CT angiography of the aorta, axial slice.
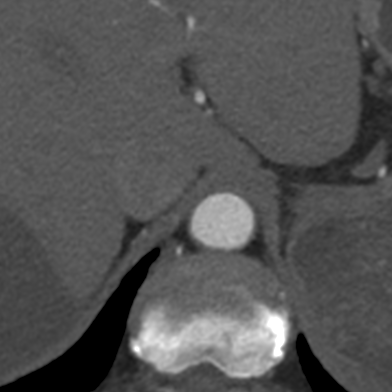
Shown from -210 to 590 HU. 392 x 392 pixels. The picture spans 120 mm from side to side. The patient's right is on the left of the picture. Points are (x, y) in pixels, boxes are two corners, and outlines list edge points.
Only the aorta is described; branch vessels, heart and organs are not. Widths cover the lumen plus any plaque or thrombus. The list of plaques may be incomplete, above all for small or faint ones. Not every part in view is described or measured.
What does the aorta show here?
Aorta: outline (212, 194) (234, 194) (250, 207) (252, 230) (241, 246) (212, 248) (192, 234) (194, 210)
- finding: no aneurysm, dissection or stenosis
- size: 19 x 17 mm